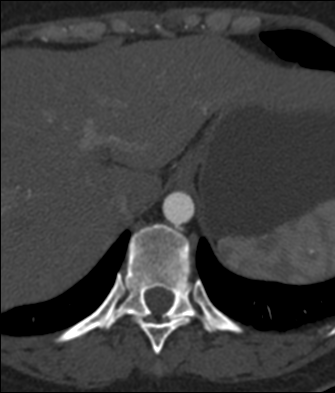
Axial CT angiography image of the aorta.
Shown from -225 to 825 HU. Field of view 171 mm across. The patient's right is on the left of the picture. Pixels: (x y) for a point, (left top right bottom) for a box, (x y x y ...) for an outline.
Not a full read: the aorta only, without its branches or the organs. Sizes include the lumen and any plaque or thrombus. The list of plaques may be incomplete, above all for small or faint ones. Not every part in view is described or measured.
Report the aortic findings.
Aorta outline (174 194 187 197 192 205 192 212 181 222 175 222 166 215 165 202): unremarkable, measuring 15 by 14 mm.